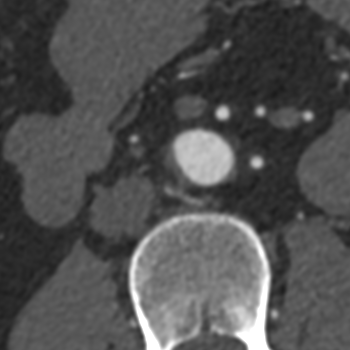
Transverse CT angiogram image through the abdomen.
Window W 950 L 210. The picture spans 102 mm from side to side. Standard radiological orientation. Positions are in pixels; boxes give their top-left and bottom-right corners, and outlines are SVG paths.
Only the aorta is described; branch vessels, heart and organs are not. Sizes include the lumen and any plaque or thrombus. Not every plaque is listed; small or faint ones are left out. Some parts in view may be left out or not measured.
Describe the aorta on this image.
Abdominal aorta: outline M190 130L214 132L233 154L230 170L214 184L193 182L176 163L174 142Z
- finding: no aneurysm, dissection or stenosis
- size: 18 x 15 mm
- lumen: near 440 HU